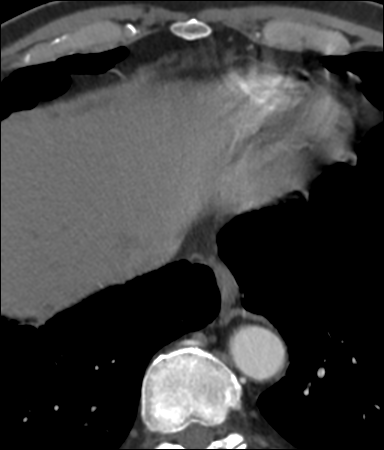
Transverse CT angiography image through the chest.
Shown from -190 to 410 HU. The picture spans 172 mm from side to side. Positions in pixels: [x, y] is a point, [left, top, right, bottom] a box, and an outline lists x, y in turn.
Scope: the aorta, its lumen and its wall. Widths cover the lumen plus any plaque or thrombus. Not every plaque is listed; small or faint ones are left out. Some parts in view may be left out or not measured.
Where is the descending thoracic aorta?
[231, 326, 288, 383].
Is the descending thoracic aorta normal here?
Not aneurysmal, dissected or narrowed.
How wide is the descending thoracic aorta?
Short axis about 22 mm (oblique cut).
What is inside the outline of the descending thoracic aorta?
Contrast-filled lumen: near 240 HU. Non-calcified plaque or thrombus: outline [284, 359, 288, 360, 287, 372, 277, 381, 264, 383, 266, 378, 271, 377, 282, 366], on the left posterior side, about -10 HU.